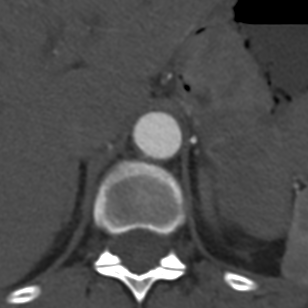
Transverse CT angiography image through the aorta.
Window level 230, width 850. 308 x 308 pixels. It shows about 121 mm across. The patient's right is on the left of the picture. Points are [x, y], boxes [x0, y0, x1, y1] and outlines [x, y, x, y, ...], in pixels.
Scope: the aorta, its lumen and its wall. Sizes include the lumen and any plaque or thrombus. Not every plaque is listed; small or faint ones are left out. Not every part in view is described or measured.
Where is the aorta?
[135, 113, 180, 158].
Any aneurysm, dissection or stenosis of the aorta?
Not aneurysmal, dissected or narrowed.
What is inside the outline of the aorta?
Lumen: about 380 HU.
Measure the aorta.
Diameter about 18 mm.